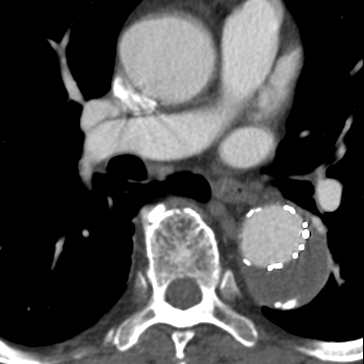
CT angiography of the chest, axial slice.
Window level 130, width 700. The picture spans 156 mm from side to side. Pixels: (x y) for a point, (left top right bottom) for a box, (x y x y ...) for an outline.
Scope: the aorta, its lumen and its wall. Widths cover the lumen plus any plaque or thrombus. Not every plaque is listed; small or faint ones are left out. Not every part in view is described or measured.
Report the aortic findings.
Proximal ascending aorta (120 15 214 103): mild dilatation, diameter about 40 mm. Patent lumen: near 280 HU.
Descending aorta (242 204 329 304): dissection, measuring 45 by 38 mm. True lumen: outline (266 205 272 206 273 209 283 206 286 214 297 212 303 221 302 231 299 233 302 244 297 247 297 252 291 255 288 263 281 264 277 261 265 267 256 266 242 255 244 223 247 220 250 222 255 212 263 212), along the right anterior wall, about 280 HU. Non-calcified wall material: (304 275), on the left posterior side, near 30 HU. Bright stent struts ring the lumen.